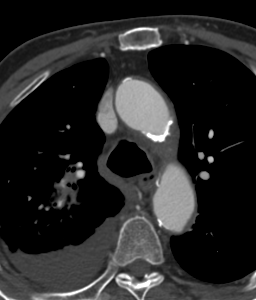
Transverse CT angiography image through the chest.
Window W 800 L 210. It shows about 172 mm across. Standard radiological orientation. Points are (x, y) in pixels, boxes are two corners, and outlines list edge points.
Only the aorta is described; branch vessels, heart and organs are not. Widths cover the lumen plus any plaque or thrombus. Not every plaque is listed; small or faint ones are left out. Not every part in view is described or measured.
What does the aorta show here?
Ascending aorta (116, 77)-(175, 140): single lumen, without aneurysm or stenosis, short axis about 33 mm (oblique cut). Patent lumen: (140, 106). Non-calcified wall material: outline (139, 78) (149, 79) (162, 89) (173, 108) (175, 114) (174, 118) (172, 115) (169, 116) (168, 108) (161, 95) (150, 84) (139, 80), along the left anterior wall. Wall calcification: (161, 138), on the left posterior side.
Descending aorta (154, 166)-(194, 232): not aneurysmal, dissected or narrowed, about 27 mm wide, cut at a slant. Patent lumen: about 320 HU. Non-calcified wall material: (189, 222), on the left posterior side. Wall calcification: (157, 183), along the right anterior wall; (160, 222), on the right posterior side.